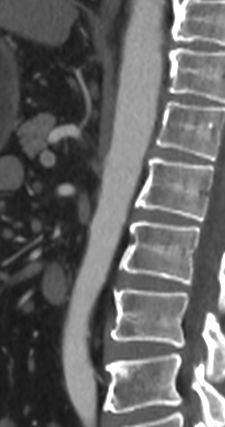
CT angiography of the abdomen, sagittal view.
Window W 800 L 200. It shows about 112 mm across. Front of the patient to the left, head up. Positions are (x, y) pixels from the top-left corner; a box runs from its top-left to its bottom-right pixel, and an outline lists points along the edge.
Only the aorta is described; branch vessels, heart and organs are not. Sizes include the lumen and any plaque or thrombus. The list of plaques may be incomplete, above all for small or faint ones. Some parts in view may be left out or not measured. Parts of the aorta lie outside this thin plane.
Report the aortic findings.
Aorta from the descending thoracic part to the abdominal part outline (129, 0) (163, 0) (165, 4) (166, 14) (158, 26) (157, 100) (124, 220) (85, 319) (83, 340) (92, 371) (94, 409) (78, 410) (67, 384) (65, 339) (114, 137) (119, 69) (129, 34) (126, 20) (136, 4): not aneurysmal, dissected or narrowed, up to about 20 mm wide on this picture. Non-calcified plaque or thrombus: outline (131, 6) (134, 7) (134, 12) (131, 24) (127, 26) (126, 20), near 110 HU.